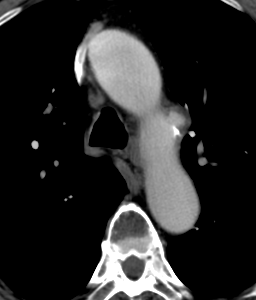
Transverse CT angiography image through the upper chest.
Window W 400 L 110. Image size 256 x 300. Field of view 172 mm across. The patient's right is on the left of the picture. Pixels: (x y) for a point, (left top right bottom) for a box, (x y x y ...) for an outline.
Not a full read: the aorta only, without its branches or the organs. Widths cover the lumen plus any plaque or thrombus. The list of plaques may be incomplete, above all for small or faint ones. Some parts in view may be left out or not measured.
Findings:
Aortic arch outline (105 30 123 32 145 47 160 80 155 108 165 116 176 113 182 118 173 145 174 154 197 204 193 222 186 229 166 228 150 205 148 164 141 139 145 118 112 98 84 55 83 48 90 38): mild dilatation, seen along its length, about 39 mm in width. Lumen: near 170 HU. Calcified plaque: (176 131).
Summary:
Mild dilatation of the aortic arch. Atherosclerosis, with aortic wall calcification.